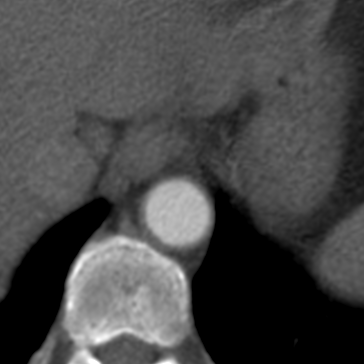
CT angiography of the aorta, axial slice.
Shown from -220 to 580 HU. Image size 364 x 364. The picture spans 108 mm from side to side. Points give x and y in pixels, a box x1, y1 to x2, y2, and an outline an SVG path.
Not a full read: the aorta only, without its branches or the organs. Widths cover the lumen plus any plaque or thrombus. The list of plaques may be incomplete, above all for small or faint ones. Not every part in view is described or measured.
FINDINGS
Aorta x1=146 y1=181 x2=208 y2=243: single lumen, without aneurysm or stenosis, measuring 19 by 19 mm. Lumen: near 350 HU.
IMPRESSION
No aneurysm, dissection or stenosis here.